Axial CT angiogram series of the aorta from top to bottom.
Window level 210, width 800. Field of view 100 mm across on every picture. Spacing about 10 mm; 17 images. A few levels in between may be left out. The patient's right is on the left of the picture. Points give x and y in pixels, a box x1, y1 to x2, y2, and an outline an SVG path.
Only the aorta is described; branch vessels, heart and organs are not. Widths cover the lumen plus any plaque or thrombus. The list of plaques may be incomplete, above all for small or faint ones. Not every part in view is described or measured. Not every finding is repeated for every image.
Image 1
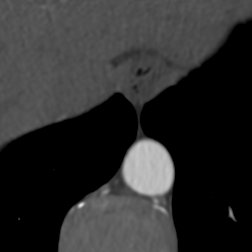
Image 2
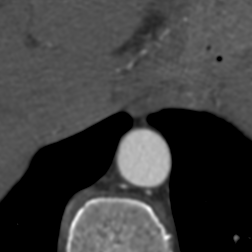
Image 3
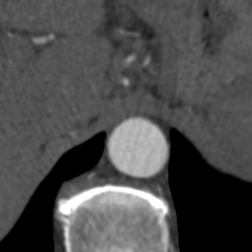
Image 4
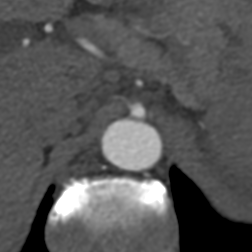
Image 3. Aorta outline M131 118H142L152 123L162 133L167 145L166 160L150 176H132L120 171L109 155L112 132L123 121Z: single lumen, without aneurysm or stenosis, 24 x 23 mm.
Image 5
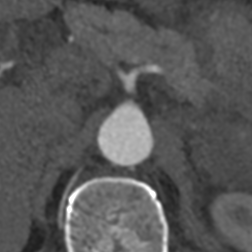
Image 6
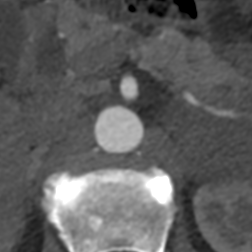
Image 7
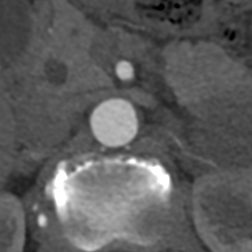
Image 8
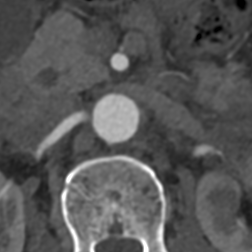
Image 7. Aorta outline M109 99L127 101L135 113L137 131L126 144L104 145L92 131L91 116L94 109Z: single lumen, without aneurysm or stenosis, about 19 mm across.
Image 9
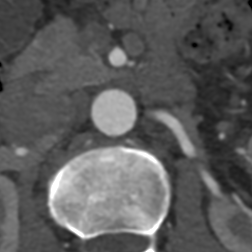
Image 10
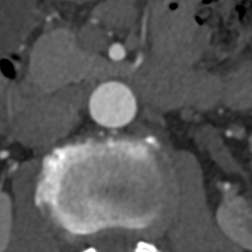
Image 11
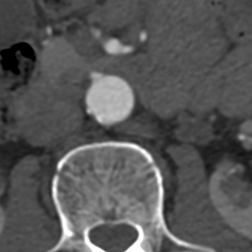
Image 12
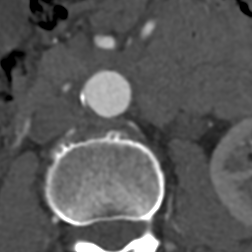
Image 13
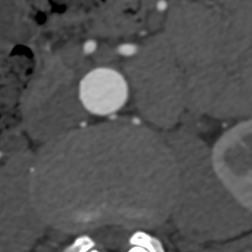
Image 9. Abdominal aorta outline M104 91H123L133 101L135 120L128 130L118 135L103 132L92 118V104Z: not aneurysmal, dissected or narrowed, diameter about 18 mm.
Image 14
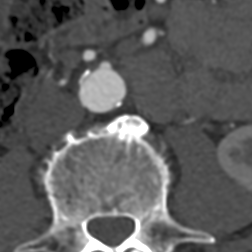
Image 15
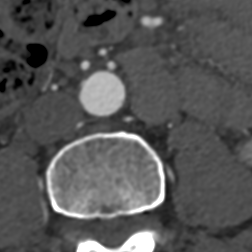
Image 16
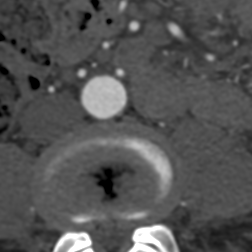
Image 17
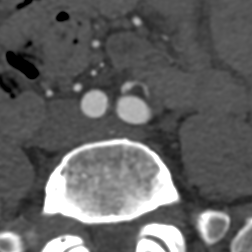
Image 16. Abdominal aorta outline M94 77H113L125 89V105L111 117H96L82 104V91Z: not aneurysmal, dissected or narrowed, 18 x 17 mm.
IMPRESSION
No aneurysm, dissection or stenosis on these images.